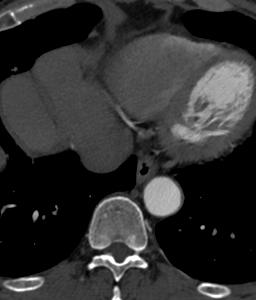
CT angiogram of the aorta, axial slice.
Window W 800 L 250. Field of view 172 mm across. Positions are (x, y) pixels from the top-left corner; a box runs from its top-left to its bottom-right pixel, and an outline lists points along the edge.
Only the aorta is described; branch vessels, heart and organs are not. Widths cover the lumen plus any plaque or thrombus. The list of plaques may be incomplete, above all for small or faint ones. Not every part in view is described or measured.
Aorta:
Aorta (145, 178)-(179, 214): not aneurysmal, dissected or narrowed, about 24 mm across. Contrast-filled lumen: near 400 HU.
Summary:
No aneurysm, dissection or stenosis here.